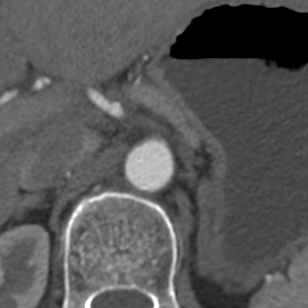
Transverse CT angiography image through the aorta.
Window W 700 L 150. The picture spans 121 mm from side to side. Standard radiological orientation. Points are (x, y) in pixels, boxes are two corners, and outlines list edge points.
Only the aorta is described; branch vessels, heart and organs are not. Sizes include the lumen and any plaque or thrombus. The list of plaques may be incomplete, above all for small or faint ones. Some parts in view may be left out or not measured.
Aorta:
Aorta (126, 142)-(171, 189): not aneurysmal, dissected or narrowed, measuring 19 by 18 mm.
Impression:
No aneurysm, dissection or stenosis here.